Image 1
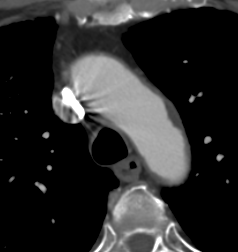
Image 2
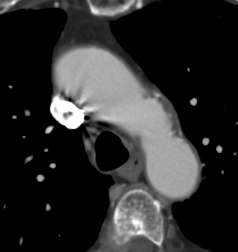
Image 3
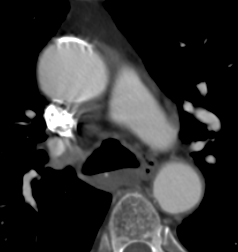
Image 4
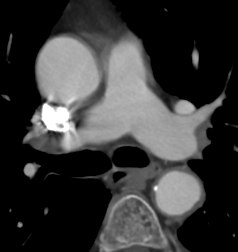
Consecutive axial CT angiogram images running from head to feet.
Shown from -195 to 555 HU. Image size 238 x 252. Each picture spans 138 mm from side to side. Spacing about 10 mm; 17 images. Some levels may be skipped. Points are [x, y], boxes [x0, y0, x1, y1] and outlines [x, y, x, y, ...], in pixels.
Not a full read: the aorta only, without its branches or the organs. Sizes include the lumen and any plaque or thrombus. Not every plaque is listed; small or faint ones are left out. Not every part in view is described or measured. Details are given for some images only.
Image 4. Ascending aorta [34, 33, 101, 105]: mildly dilated, diameter about 41 mm. Non-calcified plaque or thrombus: [91, 47], along the left anterior wall. Descending thoracic aorta [151, 168, 202, 219]: no aneurysm, dissection or stenosis, diameter about 30 mm. Contrast-filled lumen: [177, 193]. Non-calcified plaque or thrombus: [154, 202], on the right side; [187, 214], along the left posterior wall. Calcified plaque: [155, 188], on the right side.
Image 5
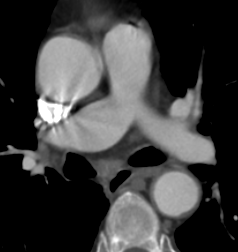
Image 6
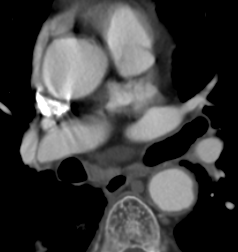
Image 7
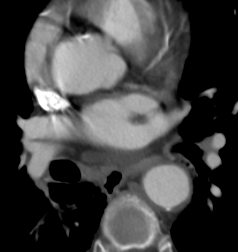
Image 7. Descending thoracic aorta [139, 160, 190, 211]: not aneurysmal, dissected or narrowed, diameter about 30 mm. Contrast-filled lumen: [167, 185]. Non-calcified plaque or thrombus: [150, 202], along the right posterior wall.
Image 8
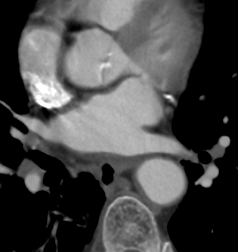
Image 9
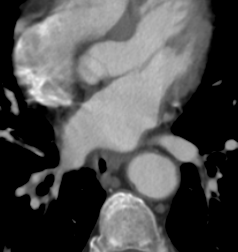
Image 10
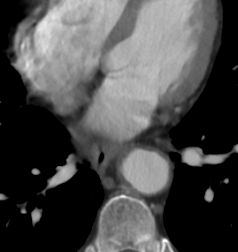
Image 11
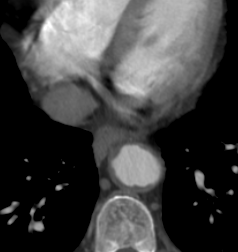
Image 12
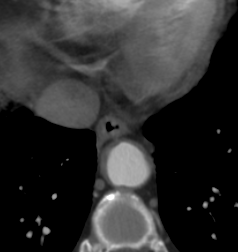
Image 12. Descending thoracic aorta [101, 138, 152, 189]: single lumen, without aneurysm or stenosis, diameter about 30 mm. Contrast-filled lumen: [126, 165]. Non-calcified plaque or thrombus: [123, 187], on the posterior side; [144, 150], on the left anterior side.
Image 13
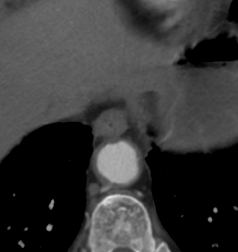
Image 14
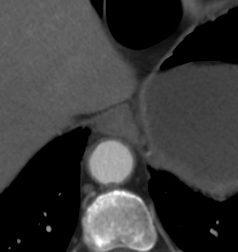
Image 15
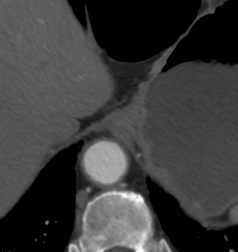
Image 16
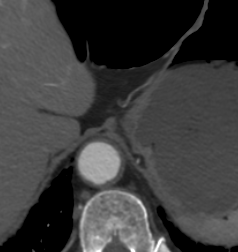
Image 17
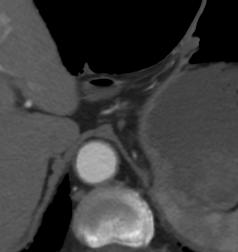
Image 17. Aorta [73, 138, 117, 182]: not aneurysmal, dissected or narrowed, measuring 26 by 26 mm. Contrast-filled lumen: [96, 162]. Non-calcified plaque or thrombus: [98, 140], along the anterior wall.
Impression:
Mild dilatation of the ascending aorta, aortic arch and descending thoracic aorta, seen from images 2 to 10. No dissection or stenosis on these images. Calcified plaque and non-calcified plaque or thrombus.